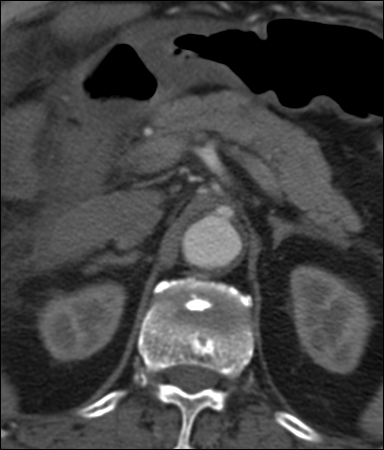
Transverse CT angiogram image through the aorta.
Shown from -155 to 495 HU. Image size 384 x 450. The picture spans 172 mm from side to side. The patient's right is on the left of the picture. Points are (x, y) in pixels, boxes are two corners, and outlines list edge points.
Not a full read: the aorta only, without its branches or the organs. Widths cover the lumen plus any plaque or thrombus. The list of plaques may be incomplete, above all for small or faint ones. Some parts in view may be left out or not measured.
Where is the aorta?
(185, 213)-(240, 266).
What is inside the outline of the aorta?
Patent lumen: about 240 HU.
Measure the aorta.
About 24 mm across.
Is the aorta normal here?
Single lumen, without aneurysm or stenosis.